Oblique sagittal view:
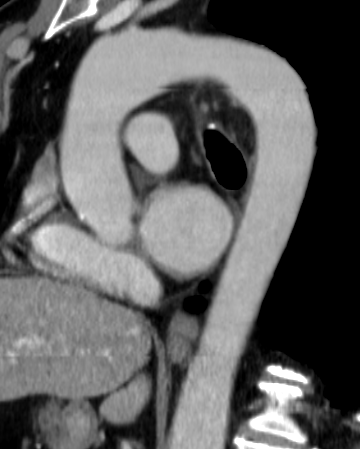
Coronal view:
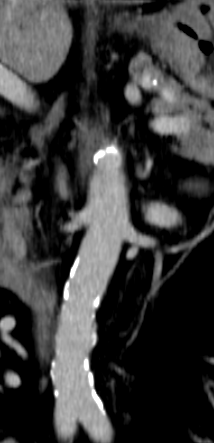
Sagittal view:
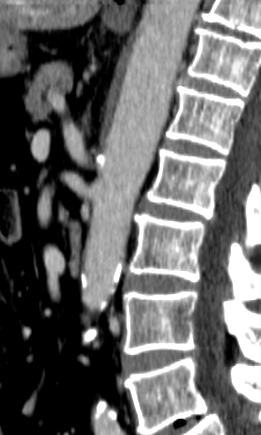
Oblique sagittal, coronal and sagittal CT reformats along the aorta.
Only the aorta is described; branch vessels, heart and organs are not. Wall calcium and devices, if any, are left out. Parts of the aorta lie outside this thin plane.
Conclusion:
This is a venous-phase CT. Attenuation in the aorta is near 180 HU. No aneurysm or dissection.